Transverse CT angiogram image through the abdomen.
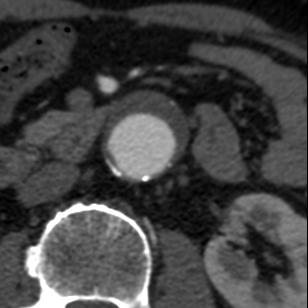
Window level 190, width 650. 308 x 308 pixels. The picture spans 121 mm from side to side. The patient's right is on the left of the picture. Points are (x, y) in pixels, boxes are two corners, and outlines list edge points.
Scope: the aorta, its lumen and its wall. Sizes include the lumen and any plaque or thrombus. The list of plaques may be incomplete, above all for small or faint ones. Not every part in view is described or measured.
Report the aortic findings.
[{"segment": "abdominal aorta", "location": "(104, 91)-(184, 179)", "finding": "aneurysm", "size": "measuring 37 by 30 mm", "lumen": "outline (136, 113) (162, 120) (173, 133) (174, 151) (169, 164) (162, 170) (152, 175) (147, 170) (138, 179) (133, 179) (114, 167) (116, 161) (107, 144) (114, 127), on the posterior side", "non-calcified wall material": "outline (140, 91) (154, 91) (169, 98) (183, 117) (183, 146) (172, 162) (174, 133) (162, 119) (143, 112) (129, 114) (119, 121) (113, 127) (108, 142) (104, 143) (104, 135) (116, 106) (124, 98), along the anterior wall", "calcified plaque": "(118, 173), along the right posterior wall; (145, 178), along the posterior wall"}]